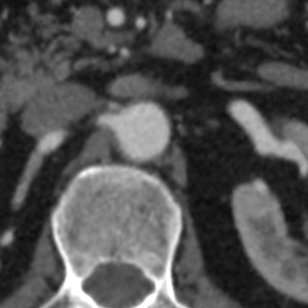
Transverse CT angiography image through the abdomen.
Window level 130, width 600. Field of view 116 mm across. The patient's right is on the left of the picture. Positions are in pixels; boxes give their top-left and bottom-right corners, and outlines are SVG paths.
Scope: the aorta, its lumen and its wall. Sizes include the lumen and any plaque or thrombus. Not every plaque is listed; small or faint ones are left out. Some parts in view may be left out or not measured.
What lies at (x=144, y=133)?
Patent lumen of the abdominal aorta.
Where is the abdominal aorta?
x1=111 y1=104 x2=167 y2=157.
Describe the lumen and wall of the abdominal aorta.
Patent lumen: near 250 HU.
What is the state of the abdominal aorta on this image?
Not aneurysmal, dissected or narrowed.
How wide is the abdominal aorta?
About 20 mm across.